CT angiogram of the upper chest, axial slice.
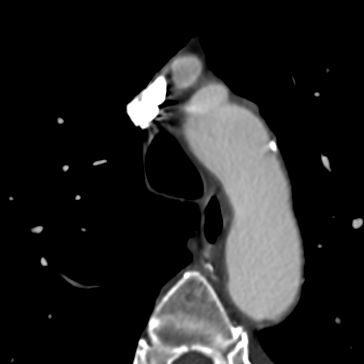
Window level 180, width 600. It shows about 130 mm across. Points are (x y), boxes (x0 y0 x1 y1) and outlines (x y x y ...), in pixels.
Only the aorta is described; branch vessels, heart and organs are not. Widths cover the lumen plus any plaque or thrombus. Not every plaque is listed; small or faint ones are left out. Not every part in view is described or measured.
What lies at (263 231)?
Lumen of the aortic arch.
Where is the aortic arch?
Outline (187 80 221 83 229 99 249 110 277 141 277 160 287 181 290 212 300 241 300 284 296 305 273 326 249 322 218 272 218 247 230 231 233 211 222 184 196 157 185 136 183 84).
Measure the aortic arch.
Seen along its length, about 29 mm in width.
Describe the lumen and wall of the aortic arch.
Lumen: near 280 HU. Non-calcified wall material: (221 259); (265 323). Calcified plaque: (273 146).
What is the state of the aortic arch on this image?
No aneurysm, dissection or stenosis.